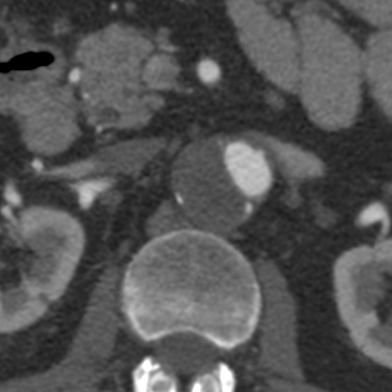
Axial CT angiography image of the abdomen.
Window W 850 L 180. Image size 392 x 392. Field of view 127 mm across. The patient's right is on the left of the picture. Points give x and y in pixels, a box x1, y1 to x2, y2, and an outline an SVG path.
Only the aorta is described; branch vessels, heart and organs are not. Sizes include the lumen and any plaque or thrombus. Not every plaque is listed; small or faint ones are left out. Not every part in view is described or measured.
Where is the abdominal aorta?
x1=174 y1=137 x2=270 y2=229.
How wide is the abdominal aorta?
Measuring 31 by 30 mm.
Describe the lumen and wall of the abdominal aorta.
True lumen: (x=249, y=170), along the left anterior wall. False lumen: outline M212 137L231 139L223 160L233 183L250 197L263 195L258 207L247 202L242 207V223L228 229H213L193 220L183 210L181 195L174 190V175L183 155L199 141Z, on the right side, about 20 HU.
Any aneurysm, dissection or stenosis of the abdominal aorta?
Dissection.